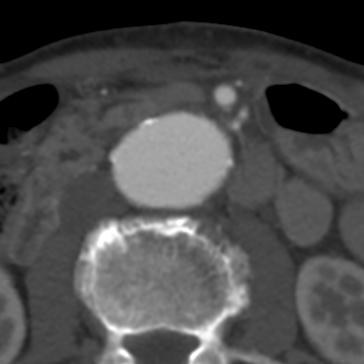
Axial CT angiogram image of the abdomen.
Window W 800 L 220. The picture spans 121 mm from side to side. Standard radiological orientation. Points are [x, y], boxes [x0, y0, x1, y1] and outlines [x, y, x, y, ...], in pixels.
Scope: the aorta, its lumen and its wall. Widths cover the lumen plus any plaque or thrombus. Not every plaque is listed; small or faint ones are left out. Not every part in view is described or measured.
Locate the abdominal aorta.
Outline [170, 112, 191, 112, 211, 120, 230, 143, 232, 167, 221, 184, 199, 204, 185, 208, 138, 206, 115, 185, 107, 157, 134, 126].
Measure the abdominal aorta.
Short axis about 32 mm (oblique cut).
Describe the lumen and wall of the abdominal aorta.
Patent lumen: near 330 HU. Calcified plaque: [149, 122], along the right anterior wall.
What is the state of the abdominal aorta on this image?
Aneurysm.